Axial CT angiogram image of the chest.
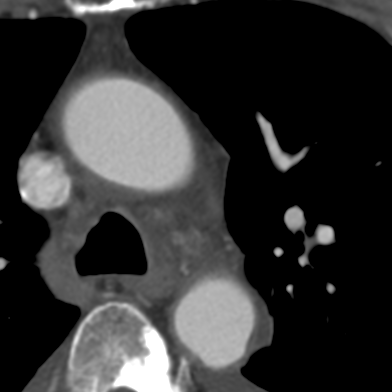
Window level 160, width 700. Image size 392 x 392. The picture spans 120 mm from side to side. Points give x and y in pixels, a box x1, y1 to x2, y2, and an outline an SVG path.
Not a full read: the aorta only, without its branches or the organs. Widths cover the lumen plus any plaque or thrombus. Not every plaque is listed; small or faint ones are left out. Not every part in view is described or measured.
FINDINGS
Ascending aorta outline M107 79H126L149 88L177 116L188 141V165L174 183L164 187L118 183L96 172L76 154L65 128L67 108L81 90Z: not aneurysmal, dissected or narrowed, about 30 mm wide, cut at a slant.
Descending aorta outline M203 271L235 273L262 295L267 307V332L262 344L242 362L225 366L207 364L192 355L174 335V295L192 275Z: single lumen, without aneurysm or stenosis, about 30 mm across. Lumen: (x=215, y=320), near 300 HU. Non-calcified plaque or thrombus: (x=258, y=323), on the left side, about 50 HU.
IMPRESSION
No aneurysm, dissection or stenosis here. Atherosclerosis, with non-calcified plaque or thrombus.